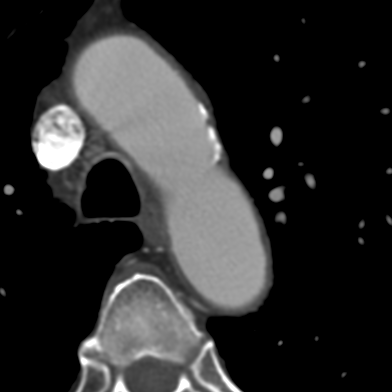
Transverse CT angiography image through the upper chest.
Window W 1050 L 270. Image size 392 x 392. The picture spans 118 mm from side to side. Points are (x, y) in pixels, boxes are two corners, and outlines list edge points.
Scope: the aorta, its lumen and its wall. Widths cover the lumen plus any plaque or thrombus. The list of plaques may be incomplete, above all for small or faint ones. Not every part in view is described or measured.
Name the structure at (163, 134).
Contrast-filled lumen of the aortic arch.
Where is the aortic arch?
Outline (108, 32) (135, 34) (182, 70) (218, 128) (229, 171) (247, 188) (258, 206) (272, 258) (272, 278) (263, 298) (242, 314) (219, 316) (207, 310) (183, 284) (168, 254) (157, 207) (146, 182) (72, 97) (72, 61) (88, 41).
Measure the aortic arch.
Seen along its length, about 29 mm in width.
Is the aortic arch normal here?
Not aneurysmal, dissected or narrowed.
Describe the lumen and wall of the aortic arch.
Contrast-filled lumen: about 380 HU. Non-calcified wall material: (158, 198); (222, 311). Calcified plaque: (203, 111); (212, 135).